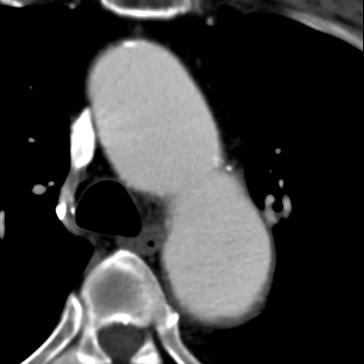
Axial CT angiography image of the upper chest.
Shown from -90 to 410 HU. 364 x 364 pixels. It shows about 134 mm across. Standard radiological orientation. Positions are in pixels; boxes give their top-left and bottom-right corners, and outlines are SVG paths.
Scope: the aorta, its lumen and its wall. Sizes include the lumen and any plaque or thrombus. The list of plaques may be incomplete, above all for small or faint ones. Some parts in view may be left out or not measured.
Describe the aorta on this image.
Aortic arch outline M123 41L159 46L184 69L211 116L220 158L231 168L269 237L265 281L241 314L203 317L175 295L165 263L172 199L130 185L97 135L90 76L97 62Z: partly aneurysmal, seen along its length, about 40 mm in width. Wall calcification: (x=129, y=44).